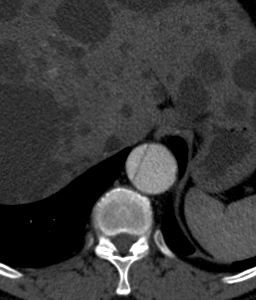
CT angiogram of the aorta, axial slice.
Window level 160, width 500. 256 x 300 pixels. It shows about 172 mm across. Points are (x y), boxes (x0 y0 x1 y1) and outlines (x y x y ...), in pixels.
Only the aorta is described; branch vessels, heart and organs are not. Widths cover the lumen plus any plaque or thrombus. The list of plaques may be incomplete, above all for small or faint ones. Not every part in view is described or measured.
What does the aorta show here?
Aorta (127 145 175 192): dissection, diameter about 32 mm. True lumen: (133 161), along the right anterior wall. False lumen: outline (151 145 157 145 164 149 175 166 172 182 158 192 143 191 134 183 136 180 135 177 139 173), near 200 HU.